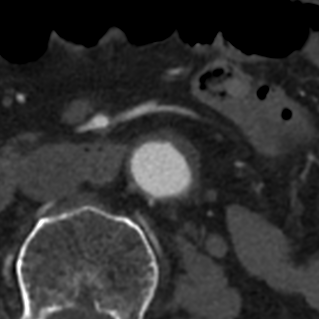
CT angiogram of the abdomen, axial slice.
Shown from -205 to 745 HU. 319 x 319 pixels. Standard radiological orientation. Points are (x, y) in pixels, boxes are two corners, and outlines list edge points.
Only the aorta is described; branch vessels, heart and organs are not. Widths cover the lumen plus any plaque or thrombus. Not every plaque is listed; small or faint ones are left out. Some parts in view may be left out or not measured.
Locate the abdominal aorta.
(126, 131)-(199, 201).
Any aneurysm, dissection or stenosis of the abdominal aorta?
Not aneurysmal, dissected or narrowed.
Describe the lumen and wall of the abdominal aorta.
Patent lumen: outline (150, 142) (169, 144) (187, 167) (187, 185) (175, 194) (154, 196) (139, 185) (133, 175) (133, 154), near 440 HU. Non-calcified plaque or thrombus: outline (158, 132) (176, 133) (194, 149) (198, 167) (192, 184) (188, 183) (191, 175) (184, 159) (169, 141) (150, 141) (131, 150) (143, 135), on the left anterior side, about 40 HU.